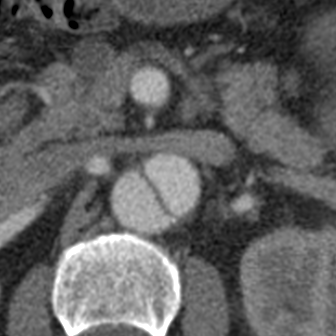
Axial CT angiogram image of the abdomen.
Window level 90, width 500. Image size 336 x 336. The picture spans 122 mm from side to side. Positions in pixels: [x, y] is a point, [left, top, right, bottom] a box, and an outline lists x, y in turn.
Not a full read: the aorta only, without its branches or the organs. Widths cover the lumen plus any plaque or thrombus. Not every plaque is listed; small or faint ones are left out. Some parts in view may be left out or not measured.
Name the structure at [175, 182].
True lumen of the abdominal aorta.
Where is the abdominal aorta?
[112, 155, 198, 231].
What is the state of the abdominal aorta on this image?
Dissection, with two lumens.
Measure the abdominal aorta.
33 x 25 mm.
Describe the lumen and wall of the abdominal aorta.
True lumen: [175, 182], along the left anterior wall, near 180 HU. False lumen: outline [131, 171, 135, 171, 154, 194, 154, 200, 168, 221, 167, 226, 156, 231, 138, 231, 126, 226, 114, 212, 114, 187], on the right posterior side, about 170 HU.